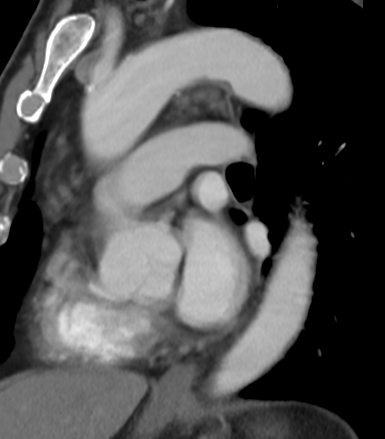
CT angiography, oblique sagittal view along the aortic arch.
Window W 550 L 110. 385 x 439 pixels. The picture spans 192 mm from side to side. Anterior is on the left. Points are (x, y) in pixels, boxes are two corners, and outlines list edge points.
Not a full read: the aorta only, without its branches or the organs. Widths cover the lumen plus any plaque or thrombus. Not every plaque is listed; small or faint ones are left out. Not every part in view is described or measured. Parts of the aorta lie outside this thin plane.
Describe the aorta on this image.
Aorta from the ascending part to the arch outline (217, 29) (248, 34) (279, 54) (287, 64) (283, 100) (273, 105) (259, 103) (237, 93) (225, 78) (189, 78) (169, 94) (122, 151) (109, 156) (92, 151) (85, 137) (86, 92) (149, 47) (178, 34): no aneurysm, dissection or stenosis, up to about 31 mm wide on this picture. Non-calcified wall material: outline (267, 47) (279, 54) (286, 62) (287, 66) (284, 70) (267, 51), near 70 HU.
Descending aorta outline (296, 197) (313, 205) (298, 216) (315, 225) (320, 242) (308, 252) (317, 257) (318, 276) (305, 328) (272, 368) (232, 396) (211, 401) (225, 390) (203, 386) (206, 377) (224, 370) (265, 305) (273, 259) (288, 253) (278, 247) (290, 238) (292, 217) (285, 210): single lumen, without aneurysm or stenosis, only partly in this plane. Patent lumen: outline (298, 236) (305, 238) (305, 248) (308, 250) (308, 282) (305, 303) (296, 328) (281, 345) (281, 349) (247, 381) (241, 381) (239, 385) (225, 390) (220, 388) (217, 383) (219, 374) (224, 370) (230, 354) (259, 317) (273, 280) (278, 275) (282, 260) (291, 250) (292, 242). Non-calcified wall material: outline (277, 254) (284, 254) (285, 257) (281, 260) (275, 278) (270, 278) (269, 275) (273, 273) (271, 268) (276, 265) (273, 259); outline (300, 197) (309, 205) (310, 212) (298, 216) (315, 225) (313, 231) (318, 235) (315, 245) (318, 250) (309, 251) (306, 237) (298, 235) (289, 250) (281, 251) (280, 247) (290, 238) (287, 228) (291, 225) (287, 220) (292, 217) (286, 210); outline (310, 254) (317, 257) (318, 275) (310, 295) (313, 303) (305, 313) (305, 327) (294, 339) (288, 355) (282, 356) (257, 378) (255, 375) (282, 349) (301, 320) (308, 290).